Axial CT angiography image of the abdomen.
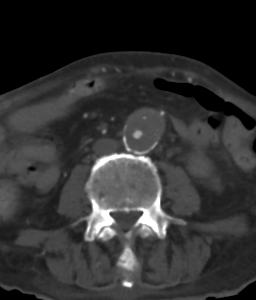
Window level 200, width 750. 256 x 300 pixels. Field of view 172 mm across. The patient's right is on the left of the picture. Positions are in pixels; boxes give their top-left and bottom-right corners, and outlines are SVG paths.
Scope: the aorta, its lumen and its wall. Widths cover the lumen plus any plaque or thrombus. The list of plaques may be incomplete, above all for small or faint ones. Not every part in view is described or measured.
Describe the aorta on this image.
[{"segment": "abdominal aorta", "location": "x1=124 y1=108 x2=162 y2=155", "finding": "narrowed lumen (stenosis)", "size": "34 x 24 mm", "lumen": "(x=137, y=134), on the right posterior side, taking 5% of the vessel's area", "non-calcified plaque or thrombus": "(x=151, y=127), near 60 HU"}]